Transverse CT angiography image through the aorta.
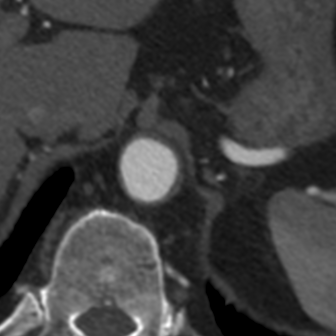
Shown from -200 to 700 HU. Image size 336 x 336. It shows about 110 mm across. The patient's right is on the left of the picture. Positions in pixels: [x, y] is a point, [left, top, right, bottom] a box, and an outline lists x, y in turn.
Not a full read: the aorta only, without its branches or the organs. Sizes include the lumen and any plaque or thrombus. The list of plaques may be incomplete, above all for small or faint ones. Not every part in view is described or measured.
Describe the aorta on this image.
Aorta [122, 140, 176, 198]: single lumen, without aneurysm or stenosis, diameter about 19 mm. Contrast-filled lumen: about 410 HU.